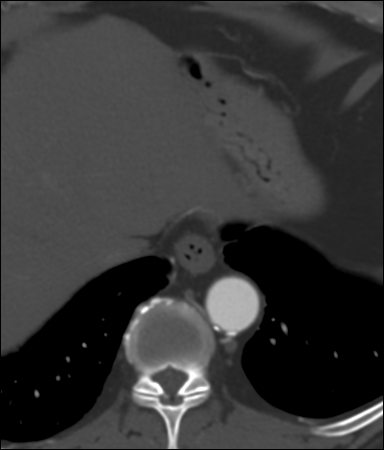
CT angiogram of the chest, axial slice.
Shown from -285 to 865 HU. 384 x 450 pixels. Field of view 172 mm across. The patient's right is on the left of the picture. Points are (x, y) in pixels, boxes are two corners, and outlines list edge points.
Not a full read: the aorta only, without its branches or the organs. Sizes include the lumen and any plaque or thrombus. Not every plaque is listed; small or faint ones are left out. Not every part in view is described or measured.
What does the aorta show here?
Descending thoracic aorta: (206, 278)-(258, 335)
- finding: single lumen, without aneurysm or stenosis
- size: measuring 26 by 24 mm